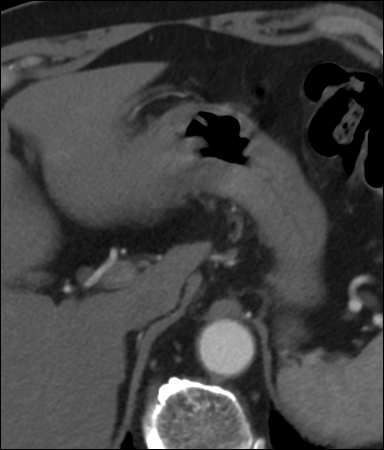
Axial CT angiography image of the aorta.
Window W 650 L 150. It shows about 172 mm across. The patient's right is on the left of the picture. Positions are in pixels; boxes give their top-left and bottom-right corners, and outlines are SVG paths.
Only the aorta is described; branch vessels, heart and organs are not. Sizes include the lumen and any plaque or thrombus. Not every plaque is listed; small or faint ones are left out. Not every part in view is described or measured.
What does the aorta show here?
Aorta x1=198 y1=321 x2=255 y2=378: single lumen, without aneurysm or stenosis, diameter about 26 mm. Contrast-filled lumen: (x=226, y=351), near 260 HU. Non-calcified wall material: outline M251 357H254L251 366L237 377L220 378L208 372V369H212L231 374Z, on the posterior side.